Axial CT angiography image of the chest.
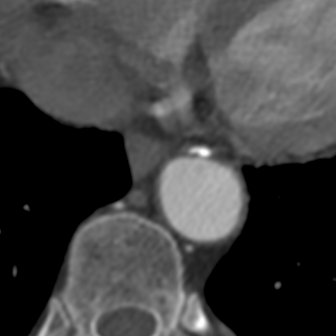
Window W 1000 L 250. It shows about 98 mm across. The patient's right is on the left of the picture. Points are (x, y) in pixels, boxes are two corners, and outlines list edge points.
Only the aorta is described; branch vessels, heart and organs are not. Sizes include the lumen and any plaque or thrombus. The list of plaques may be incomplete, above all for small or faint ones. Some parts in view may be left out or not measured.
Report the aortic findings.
Descending thoracic aorta (162, 148)-(239, 239): single lumen, without aneurysm or stenosis, 27 x 22 mm. Patent lumen: near 420 HU. Calcified plaque: (203, 152), on the anterior side.